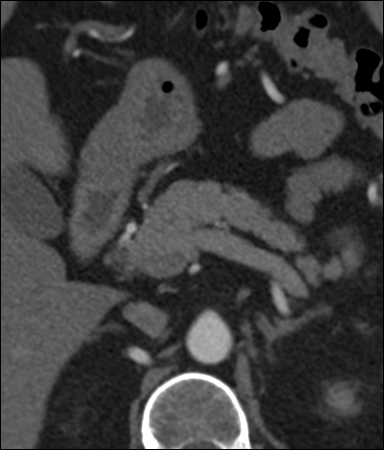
Axial CT angiography image of the abdomen.
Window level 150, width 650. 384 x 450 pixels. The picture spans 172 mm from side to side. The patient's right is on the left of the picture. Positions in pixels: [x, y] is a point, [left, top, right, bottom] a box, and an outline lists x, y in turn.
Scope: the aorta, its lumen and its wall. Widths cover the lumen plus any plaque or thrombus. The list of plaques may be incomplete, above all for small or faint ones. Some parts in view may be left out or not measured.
Findings:
Abdominal aorta outline [201, 317, 218, 318, 230, 336, 230, 345, 225, 355, 215, 362, 199, 360, 188, 346, 189, 333]: single lumen, without aneurysm or stenosis, 21 x 19 mm. Contrast-filled lumen: near 250 HU.
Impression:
No aneurysm, dissection or stenosis here.